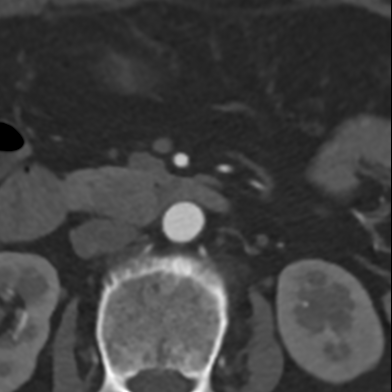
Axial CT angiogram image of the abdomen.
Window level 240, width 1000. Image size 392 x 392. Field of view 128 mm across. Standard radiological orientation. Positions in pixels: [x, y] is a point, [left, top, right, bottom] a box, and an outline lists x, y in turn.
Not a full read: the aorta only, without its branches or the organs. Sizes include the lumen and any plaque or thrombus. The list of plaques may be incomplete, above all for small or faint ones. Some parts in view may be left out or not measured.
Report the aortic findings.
Abdominal aorta outline [178, 201, 191, 201, 202, 212, 202, 227, 188, 241, 173, 241, 163, 231, 163, 216]: unremarkable, diameter about 13 mm.